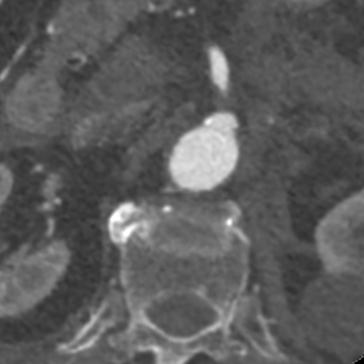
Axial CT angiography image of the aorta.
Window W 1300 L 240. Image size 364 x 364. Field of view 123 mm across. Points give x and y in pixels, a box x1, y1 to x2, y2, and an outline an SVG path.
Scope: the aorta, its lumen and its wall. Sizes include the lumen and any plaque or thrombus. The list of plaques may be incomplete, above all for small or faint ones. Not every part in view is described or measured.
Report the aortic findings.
Aorta x1=167 y1=114 x2=237 y2=190: single lumen, without aneurysm or stenosis, about 21 mm wide, cut at a slant. Patent lumen: (x=208, y=159), about 650 HU.